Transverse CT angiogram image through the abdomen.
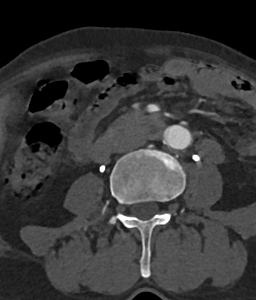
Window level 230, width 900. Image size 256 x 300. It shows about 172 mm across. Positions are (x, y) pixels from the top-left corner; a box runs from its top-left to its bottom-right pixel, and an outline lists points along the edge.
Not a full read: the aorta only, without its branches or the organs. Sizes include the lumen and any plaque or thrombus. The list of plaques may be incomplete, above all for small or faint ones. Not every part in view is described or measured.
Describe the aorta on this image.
Abdominal aorta (164, 125)-(190, 148): not aneurysmal, dissected or narrowed, measuring 19 by 16 mm.